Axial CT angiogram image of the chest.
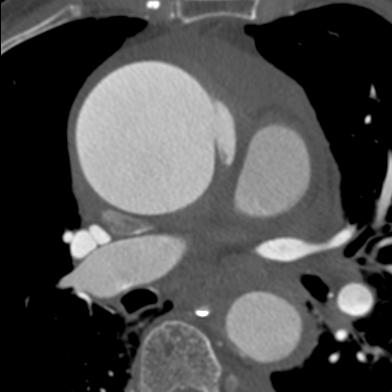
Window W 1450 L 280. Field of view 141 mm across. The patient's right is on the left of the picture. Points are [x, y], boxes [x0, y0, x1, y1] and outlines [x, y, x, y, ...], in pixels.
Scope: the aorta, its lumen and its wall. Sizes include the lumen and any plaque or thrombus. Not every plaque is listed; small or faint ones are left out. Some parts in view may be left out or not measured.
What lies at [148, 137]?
Patent lumen of the proximal ascending aorta.
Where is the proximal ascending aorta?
[74, 61, 237, 216].
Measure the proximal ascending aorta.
58 x 56 mm.
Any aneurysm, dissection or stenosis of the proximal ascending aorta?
Aneurysmal.
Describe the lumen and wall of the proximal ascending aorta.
Patent lumen: about 610 HU.
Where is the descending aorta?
[223, 289, 302, 363].
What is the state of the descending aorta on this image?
Not aneurysmal, dissected or narrowed.
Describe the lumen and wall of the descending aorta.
Patent lumen: about 480 HU.
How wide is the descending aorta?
About 28 mm across.